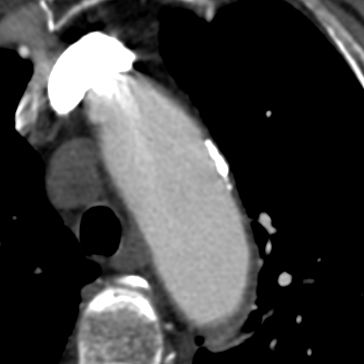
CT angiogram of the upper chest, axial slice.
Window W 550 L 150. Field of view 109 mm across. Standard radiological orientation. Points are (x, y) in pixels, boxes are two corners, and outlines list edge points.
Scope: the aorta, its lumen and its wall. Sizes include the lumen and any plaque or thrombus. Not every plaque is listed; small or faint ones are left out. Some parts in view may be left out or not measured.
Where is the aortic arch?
Outline (105, 77) (142, 77) (148, 81) (186, 115) (200, 122) (227, 162) (250, 263) (243, 299) (238, 309) (222, 322) (195, 324) (172, 299) (157, 273) (139, 225) (105, 165) (101, 138) (87, 113) (87, 93).
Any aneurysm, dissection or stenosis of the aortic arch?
Single lumen, without aneurysm or stenosis.
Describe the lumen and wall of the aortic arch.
Lumen: about 250 HU. Wall calcification: (223, 168).
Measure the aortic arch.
Cut lengthwise, about 32 mm wide.